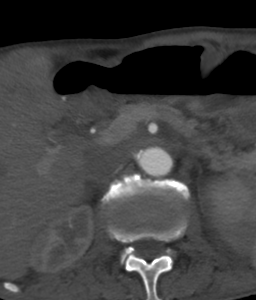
CT angiography of the abdomen, axial slice.
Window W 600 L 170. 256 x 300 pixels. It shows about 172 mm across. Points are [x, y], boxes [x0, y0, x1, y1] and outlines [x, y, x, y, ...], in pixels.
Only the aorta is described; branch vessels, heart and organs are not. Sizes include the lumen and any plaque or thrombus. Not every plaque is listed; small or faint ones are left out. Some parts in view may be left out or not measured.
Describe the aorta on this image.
Abdominal aorta: [137, 148, 171, 175]
- finding: no aneurysm, dissection or stenosis
- size: about 18 mm wide, cut at a slant